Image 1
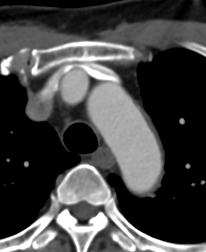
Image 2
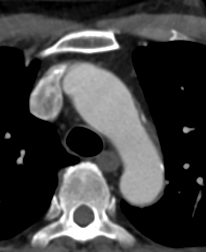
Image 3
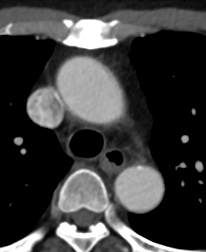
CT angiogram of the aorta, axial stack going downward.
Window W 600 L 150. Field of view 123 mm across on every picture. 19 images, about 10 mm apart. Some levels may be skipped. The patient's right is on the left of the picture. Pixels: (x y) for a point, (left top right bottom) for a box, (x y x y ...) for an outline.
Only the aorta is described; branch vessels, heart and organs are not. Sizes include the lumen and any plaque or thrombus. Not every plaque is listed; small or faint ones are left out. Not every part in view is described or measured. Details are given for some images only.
Image 1. Aortic arch outline (107 82 115 82 129 97 131 102 138 105 148 115 156 129 163 149 162 178 157 188 150 193 133 193 128 188 128 183 124 178 114 152 89 113 87 92): not aneurysmal, dissected or narrowed, cut lengthwise, about 29 mm wide. Non-calcified plaque or thrombus: (150 125); (157 183).
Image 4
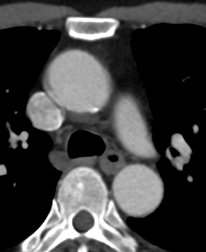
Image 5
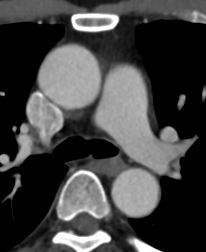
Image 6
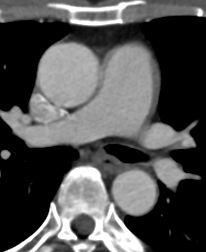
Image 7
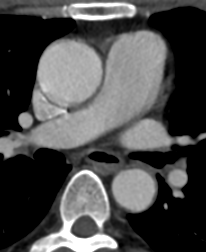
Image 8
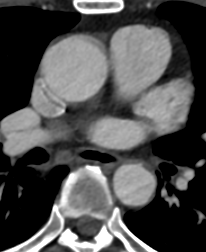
Image 8. Ascending aorta (41 38 105 100): borderline in width, below aneurysm size; no dissection or stenosis, measuring 39 by 37 mm. Descending aorta (114 159 154 204): no aneurysm, dissection or stenosis, 28 x 24 mm. Non-calcified plaque or thrombus: (146 166), along the left anterior wall.
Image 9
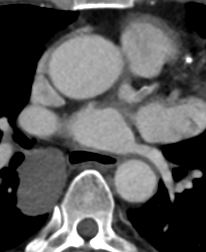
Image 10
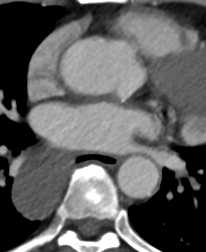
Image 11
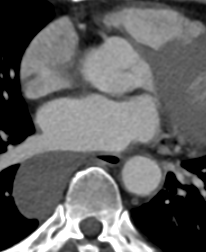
Image 9. Ascending aorta (49 36 121 97): slightly wide (borderline), with no dissection or stenosis, about 36 mm wide, cut at a slant. Descending aorta (115 154 157 200): no aneurysm, dissection or stenosis, about 26 mm across. Non-calcified plaque or thrombus: (140 158), along the left anterior wall.
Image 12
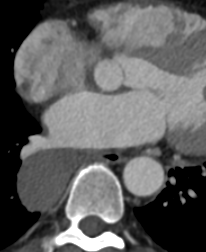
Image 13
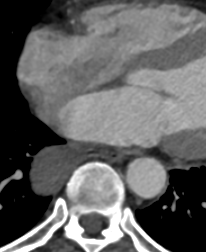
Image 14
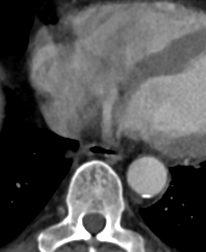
Image 13. Descending aorta (128 159 165 196): no aneurysm, dissection or stenosis, 23 x 22 mm.
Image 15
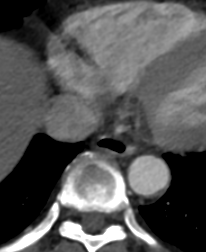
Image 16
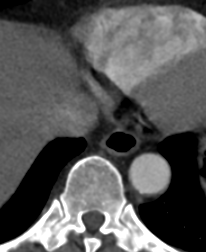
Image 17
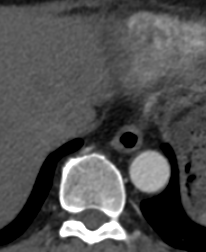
Image 17. Descending aorta (131 152 167 190): no aneurysm, dissection or stenosis, about 23 mm across.
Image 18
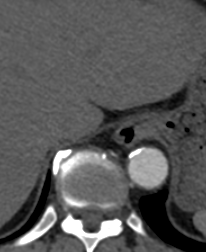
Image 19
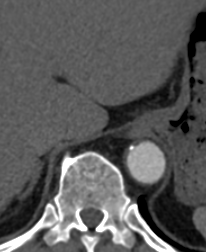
Image 19. Aorta (123 141 164 181): single lumen, without aneurysm or stenosis, 26 x 23 mm. Non-calcified plaque or thrombus: (125 161), along the right wall. Calcified plaque: (131 148), along the right anterior wall.
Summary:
Borderline calibre of the ascending aorta, seen from images 5 to 9. No dissection or stenosis on these images. Atherosclerosis, with calcified plaque and non-calcified plaque or thrombus.